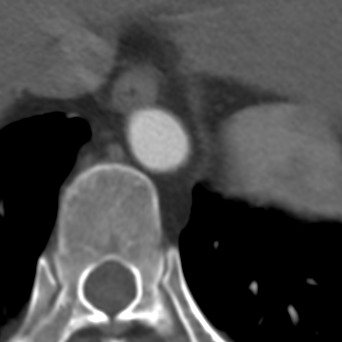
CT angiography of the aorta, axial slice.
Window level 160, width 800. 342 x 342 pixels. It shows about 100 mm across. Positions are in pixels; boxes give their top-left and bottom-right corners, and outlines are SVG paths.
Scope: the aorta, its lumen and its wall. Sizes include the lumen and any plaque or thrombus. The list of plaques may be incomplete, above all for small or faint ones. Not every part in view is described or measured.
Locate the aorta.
x1=128 y1=108 x2=187 y2=171.
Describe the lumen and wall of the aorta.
Patent lumen: about 340 HU.
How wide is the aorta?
About 16 mm wide, cut at a slant.
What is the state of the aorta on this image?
Single lumen, without aneurysm or stenosis.